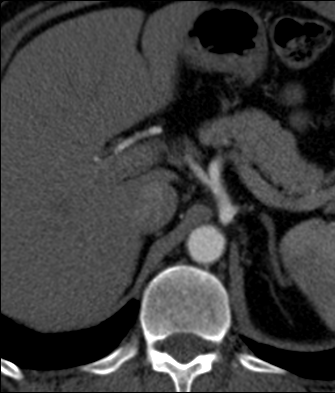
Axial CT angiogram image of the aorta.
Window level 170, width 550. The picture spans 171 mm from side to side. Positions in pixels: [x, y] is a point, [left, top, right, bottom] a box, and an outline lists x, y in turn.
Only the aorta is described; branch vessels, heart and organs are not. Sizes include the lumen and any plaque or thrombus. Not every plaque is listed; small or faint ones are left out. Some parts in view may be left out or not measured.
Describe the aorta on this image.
Aorta: [189, 227, 222, 261]
- finding: no aneurysm, dissection or stenosis
- size: diameter about 18 mm